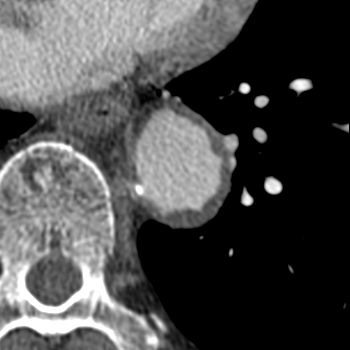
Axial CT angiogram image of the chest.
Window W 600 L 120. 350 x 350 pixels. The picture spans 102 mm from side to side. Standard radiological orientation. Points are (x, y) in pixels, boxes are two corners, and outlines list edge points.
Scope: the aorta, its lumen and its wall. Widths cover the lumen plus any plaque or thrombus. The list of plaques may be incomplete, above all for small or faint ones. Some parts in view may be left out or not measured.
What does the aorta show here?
[{"segment": "descending aorta", "location": "outline (164, 114) (174, 114) (197, 125) (225, 158) (227, 184) (220, 200) (194, 219) (164, 216) (141, 195) (136, 170) (138, 142) (150, 123)", "finding": "no aneurysm, dissection or stenosis", "size": "about 26 mm wide, cut at a slant", "contrast-filled lumen": "(165, 177), near 230 HU", "non-calcified plaque or thrombus": "outline (222, 162) (227, 165) (227, 184) (220, 200) (206, 214) (194, 219) (166, 216) (165, 212) (174, 208) (199, 210) (217, 190), along the left posterior wall"}]